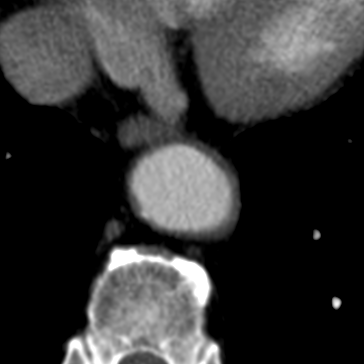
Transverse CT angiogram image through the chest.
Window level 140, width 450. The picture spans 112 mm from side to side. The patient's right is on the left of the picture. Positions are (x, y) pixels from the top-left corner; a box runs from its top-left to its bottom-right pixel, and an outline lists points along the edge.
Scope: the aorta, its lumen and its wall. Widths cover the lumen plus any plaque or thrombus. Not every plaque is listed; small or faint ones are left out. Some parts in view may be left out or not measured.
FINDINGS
Descending aorta outline (163, 146) (196, 149) (224, 175) (228, 208) (217, 224) (209, 228) (169, 228) (134, 211) (134, 173) (138, 164): no aneurysm, dissection or stenosis, short axis about 26 mm (oblique cut).
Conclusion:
No aneurysm, dissection or stenosis here.